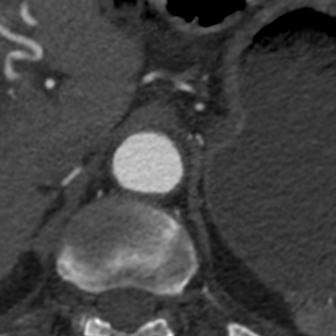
Transverse CT angiogram image through the abdomen.
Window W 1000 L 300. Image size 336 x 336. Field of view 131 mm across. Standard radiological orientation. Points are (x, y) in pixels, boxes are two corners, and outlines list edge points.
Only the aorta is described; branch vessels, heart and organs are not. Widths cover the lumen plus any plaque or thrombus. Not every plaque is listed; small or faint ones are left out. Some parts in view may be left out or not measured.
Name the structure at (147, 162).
Lumen of the abdominal aorta.
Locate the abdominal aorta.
(113, 131)-(182, 192).
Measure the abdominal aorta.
About 26 mm across.
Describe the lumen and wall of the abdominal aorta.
Lumen: near 530 HU.
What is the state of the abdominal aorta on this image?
Mild dilatation; no dissection or stenosis.